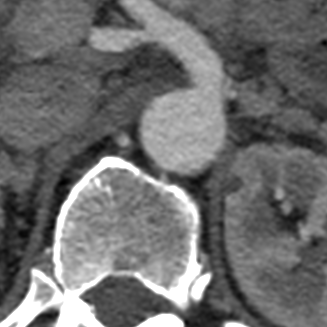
CT angiography of the aorta, axial slice.
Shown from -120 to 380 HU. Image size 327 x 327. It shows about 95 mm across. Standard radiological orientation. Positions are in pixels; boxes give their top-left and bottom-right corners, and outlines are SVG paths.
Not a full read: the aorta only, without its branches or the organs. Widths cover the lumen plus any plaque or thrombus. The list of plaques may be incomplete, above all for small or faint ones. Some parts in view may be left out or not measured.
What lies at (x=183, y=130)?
Patent lumen of the aorta.
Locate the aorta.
Outline M187 88H198L222 105L225 141L201 168L190 172L166 170L143 145V114L155 97Z.
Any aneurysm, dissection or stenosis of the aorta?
Single lumen, without aneurysm or stenosis.
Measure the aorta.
About 25 mm across.
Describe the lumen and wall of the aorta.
Patent lumen: about 210 HU.